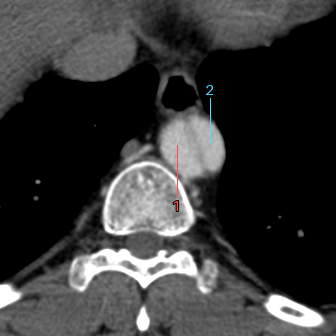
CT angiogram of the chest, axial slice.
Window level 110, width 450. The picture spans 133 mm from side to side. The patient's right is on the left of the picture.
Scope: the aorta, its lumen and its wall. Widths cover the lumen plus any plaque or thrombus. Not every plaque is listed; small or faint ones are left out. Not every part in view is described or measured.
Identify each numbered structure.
1. False lumen of the descending aorta.
2. True lumen of the descending aorta.
Dissection of the descending aorta.